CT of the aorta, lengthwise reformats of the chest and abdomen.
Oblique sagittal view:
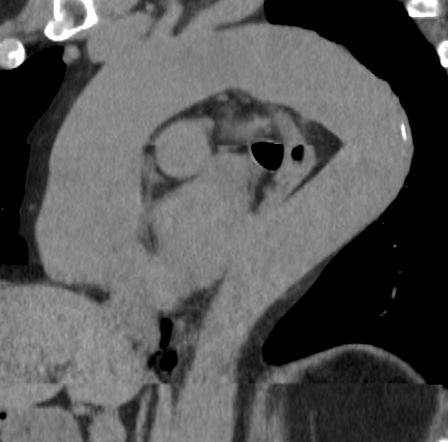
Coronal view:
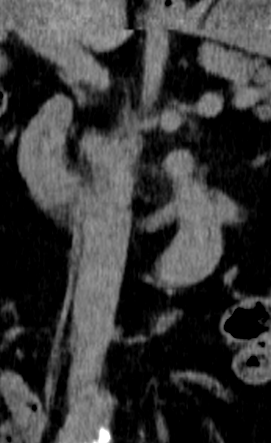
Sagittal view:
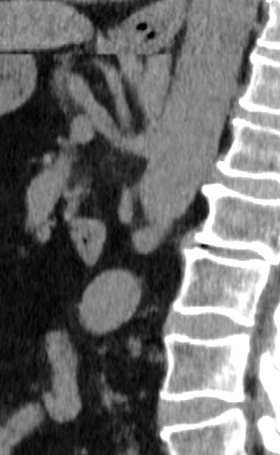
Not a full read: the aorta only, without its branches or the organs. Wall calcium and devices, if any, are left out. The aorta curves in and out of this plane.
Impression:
Non-contrast CT. The aortic blood measures about 50 HU. No aortic aneurysm.